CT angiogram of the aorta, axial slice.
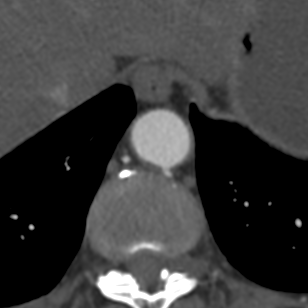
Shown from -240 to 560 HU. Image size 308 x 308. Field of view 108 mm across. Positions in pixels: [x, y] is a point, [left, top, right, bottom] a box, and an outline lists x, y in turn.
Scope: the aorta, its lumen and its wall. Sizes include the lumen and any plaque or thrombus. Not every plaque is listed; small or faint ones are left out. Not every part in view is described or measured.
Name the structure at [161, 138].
Lumen of the aorta.
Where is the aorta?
[134, 111, 188, 165].
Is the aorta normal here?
No aneurysm, dissection or stenosis.
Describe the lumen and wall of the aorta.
Lumen: near 310 HU.
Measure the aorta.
Measuring 20 by 18 mm.